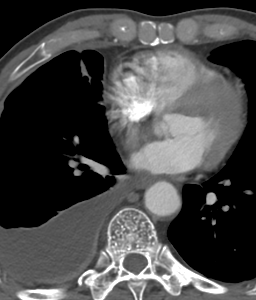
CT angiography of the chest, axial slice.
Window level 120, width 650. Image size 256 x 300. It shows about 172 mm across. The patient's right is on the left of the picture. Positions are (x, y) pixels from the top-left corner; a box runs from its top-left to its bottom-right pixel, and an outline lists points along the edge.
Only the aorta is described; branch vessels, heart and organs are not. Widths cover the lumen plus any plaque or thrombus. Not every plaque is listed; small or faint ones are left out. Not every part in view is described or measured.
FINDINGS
Descending aorta outline (160, 180) (172, 183) (178, 189) (181, 197) (178, 209) (172, 215) (164, 218) (152, 215) (146, 209) (143, 201) (146, 189) (152, 183): not aneurysmal, dissected or narrowed, measuring 26 by 25 mm. Contrast-filled lumen: outline (159, 182) (169, 184) (174, 189) (177, 196) (178, 205) (168, 214) (157, 214) (151, 211) (146, 205) (146, 193) (152, 186).
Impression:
No aneurysm, dissection or stenosis here.